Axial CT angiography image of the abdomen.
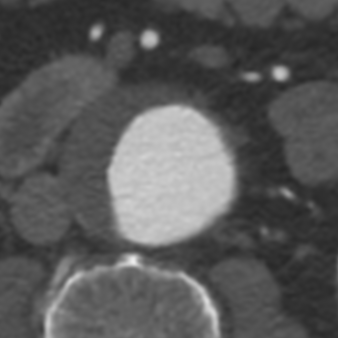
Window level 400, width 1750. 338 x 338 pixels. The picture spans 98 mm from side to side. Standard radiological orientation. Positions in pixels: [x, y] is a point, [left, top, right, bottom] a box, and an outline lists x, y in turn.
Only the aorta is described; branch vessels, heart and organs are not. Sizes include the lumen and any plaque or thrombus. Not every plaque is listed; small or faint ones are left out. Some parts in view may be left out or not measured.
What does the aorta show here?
Abdominal aorta [62, 91, 236, 254]: aneurysmal, measuring 50 by 47 mm. Lumen: outline [175, 103, 199, 110, 220, 129, 236, 173, 233, 198, 208, 226, 182, 240, 169, 244, 131, 242, 117, 230, 106, 170, 133, 117, 150, 107], along the left wall, about 850 HU. Non-calcified plaque or thrombus: [88, 159], along the right wall, near 80 HU.